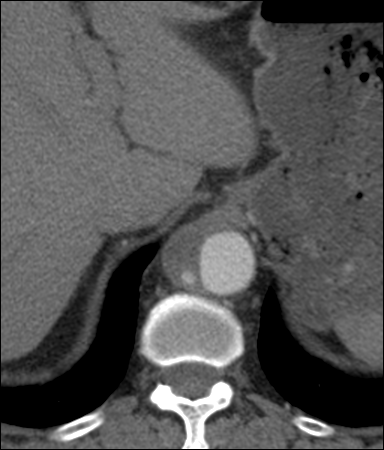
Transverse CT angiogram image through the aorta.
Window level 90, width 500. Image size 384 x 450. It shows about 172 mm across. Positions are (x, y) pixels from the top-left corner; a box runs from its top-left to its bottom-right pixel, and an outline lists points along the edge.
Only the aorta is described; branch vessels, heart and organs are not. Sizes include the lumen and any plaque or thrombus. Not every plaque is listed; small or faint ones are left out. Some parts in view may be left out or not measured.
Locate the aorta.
(165, 230)-(252, 293).
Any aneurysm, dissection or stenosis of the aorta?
Dissected, with a true and a false lumen.
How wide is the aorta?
Measuring 40 by 28 mm.
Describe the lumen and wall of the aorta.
True lumen: (226, 262), on the left side. False lumen: (188, 277), on the right posterior side, about 140 HU. Non-calcified wall material: (183, 253), along the right wall.